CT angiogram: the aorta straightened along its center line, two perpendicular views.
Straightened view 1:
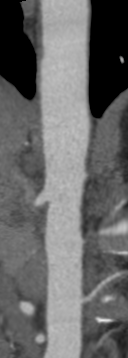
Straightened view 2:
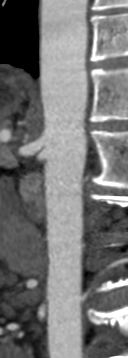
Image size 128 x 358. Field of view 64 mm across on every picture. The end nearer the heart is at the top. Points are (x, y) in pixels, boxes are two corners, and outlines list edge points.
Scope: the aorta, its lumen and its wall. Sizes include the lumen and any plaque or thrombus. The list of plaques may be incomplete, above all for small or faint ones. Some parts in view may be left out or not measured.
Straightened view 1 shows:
[{"segment": "aorta from the diaphragm to the abdominal part", "location": "(41, 0)-(88, 357)", "finding": "unremarkable", "size": "up to about 22 mm wide on this picture"}]
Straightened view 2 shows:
[{"segment": "aorta from the diaphragm to the abdominal part", "location": "(35, 0)-(86, 357)", "finding": "unremarkable", "size": "greatest width here about 22 mm"}]
Impression:
Normal aorta here.